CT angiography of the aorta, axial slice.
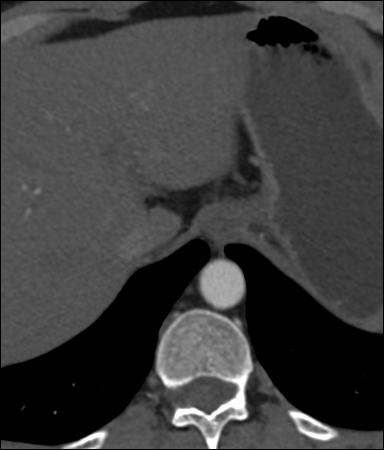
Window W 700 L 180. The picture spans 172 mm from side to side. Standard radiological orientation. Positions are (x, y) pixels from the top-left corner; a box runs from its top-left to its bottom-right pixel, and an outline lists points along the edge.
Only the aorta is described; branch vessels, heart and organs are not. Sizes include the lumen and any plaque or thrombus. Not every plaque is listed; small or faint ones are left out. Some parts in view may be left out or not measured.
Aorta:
Aorta (203, 263)-(242, 306): unremarkable, 20 x 18 mm.
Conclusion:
Normal aorta here.